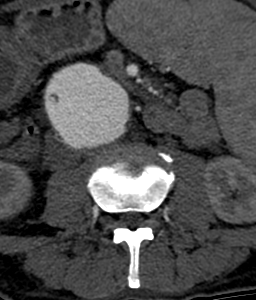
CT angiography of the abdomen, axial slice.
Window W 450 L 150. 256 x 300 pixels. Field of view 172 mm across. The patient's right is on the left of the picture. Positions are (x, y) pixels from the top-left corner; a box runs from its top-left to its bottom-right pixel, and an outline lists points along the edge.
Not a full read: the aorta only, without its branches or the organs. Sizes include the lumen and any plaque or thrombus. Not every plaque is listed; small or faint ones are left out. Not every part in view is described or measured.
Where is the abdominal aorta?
(44, 63)-(129, 148).
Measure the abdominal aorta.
60 x 56 mm.
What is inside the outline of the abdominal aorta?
Contrast-filled lumen: near 210 HU. Non-calcified plaque or thrombus: (55, 132), on the right posterior side; (106, 73), on the left anterior side.
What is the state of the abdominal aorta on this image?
Aneurysmal dilatation.